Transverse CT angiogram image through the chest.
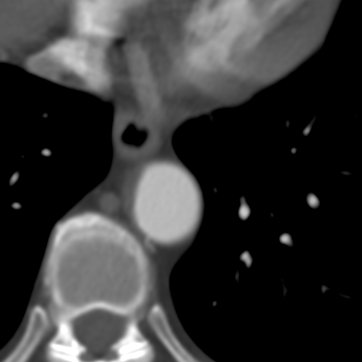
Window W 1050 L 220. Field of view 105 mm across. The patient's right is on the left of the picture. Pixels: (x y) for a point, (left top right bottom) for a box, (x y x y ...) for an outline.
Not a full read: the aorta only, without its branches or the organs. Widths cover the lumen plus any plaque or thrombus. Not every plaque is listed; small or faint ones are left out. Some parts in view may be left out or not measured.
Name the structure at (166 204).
Contrast-filled lumen of the descending aorta.
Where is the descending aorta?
(123 163 200 243).
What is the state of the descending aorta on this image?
Single lumen, without aneurysm or stenosis.
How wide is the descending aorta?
Short axis about 22 mm (oblique cut).
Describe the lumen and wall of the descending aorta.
Contrast-filled lumen: near 450 HU. Non-calcified plaque or thrombus: outline (141 164 144 167 133 189 131 213 127 214 123 208 125 180), on the right anterior side, near 50 HU.